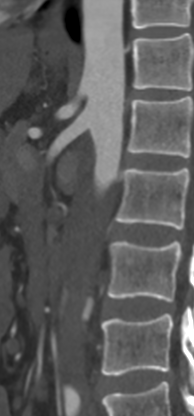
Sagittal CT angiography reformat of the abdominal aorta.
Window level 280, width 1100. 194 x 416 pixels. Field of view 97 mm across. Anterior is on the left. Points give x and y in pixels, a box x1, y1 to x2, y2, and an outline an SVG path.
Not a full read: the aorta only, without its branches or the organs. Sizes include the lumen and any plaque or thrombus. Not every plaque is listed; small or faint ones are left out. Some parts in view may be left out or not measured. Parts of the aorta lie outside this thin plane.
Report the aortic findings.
Aorta from the descending thoracic part to the diaphragm x1=79 y1=0 x2=125 y2=132: no aneurysm, dissection or stenosis, up to about 22 mm wide on this picture.
Abdominal aorta outline M83 133H122L119 185L108 223L103 225L97 286L84 328L87 388H64L57 385L55 375L64 286L60 266L65 262L67 232L63 224L68 223L81 185Z: dissection, greatest width here about 19 mm. True lumen: outline M92 133L122 134L118 177L102 191L97 190L94 179L95 147Z, near 390 HU. Non-calcified plaque or thrombus: (x=85, y=233), near 60 HU.